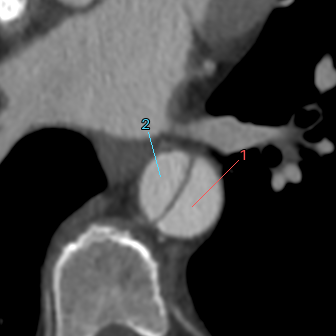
CT angiogram of the chest, axial slice.
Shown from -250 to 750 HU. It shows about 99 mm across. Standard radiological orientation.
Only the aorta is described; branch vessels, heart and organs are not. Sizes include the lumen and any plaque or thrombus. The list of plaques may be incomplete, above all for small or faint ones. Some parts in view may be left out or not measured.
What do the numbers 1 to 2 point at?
1. False lumen of the descending aorta.
2. True lumen of the descending aorta.
Dissection of the descending aorta.